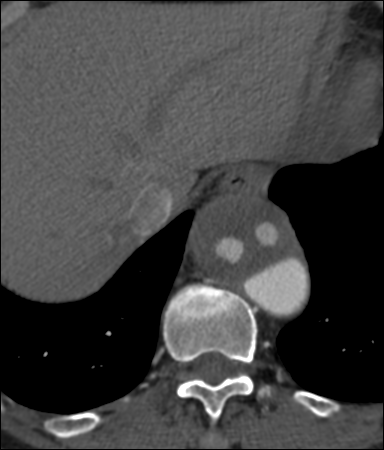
CT angiography of the chest, axial slice.
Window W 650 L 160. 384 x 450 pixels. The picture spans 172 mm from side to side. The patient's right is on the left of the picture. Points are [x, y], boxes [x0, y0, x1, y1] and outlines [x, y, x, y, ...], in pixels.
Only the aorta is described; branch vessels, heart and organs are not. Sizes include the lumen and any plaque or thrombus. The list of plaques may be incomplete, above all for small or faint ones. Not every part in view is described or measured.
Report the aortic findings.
Descending thoracic aorta [192, 198, 305, 312]: dissection, with two lumens, about 39 mm wide, cut at a slant. True lumen: [281, 288], on the left posterior side, about 260 HU. False lumen: [231, 249], on the right side; [269, 239], on the left anterior side. Non-calcified plaque or thrombus: [230, 219], along the right anterior wall.